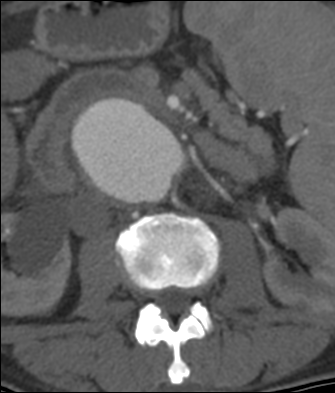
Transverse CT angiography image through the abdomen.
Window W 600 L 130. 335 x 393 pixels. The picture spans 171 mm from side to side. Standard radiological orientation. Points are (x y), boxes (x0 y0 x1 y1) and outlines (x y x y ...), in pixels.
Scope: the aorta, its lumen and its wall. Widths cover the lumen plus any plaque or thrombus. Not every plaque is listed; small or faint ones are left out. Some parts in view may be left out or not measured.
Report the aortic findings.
Abdominal aorta (71 96 180 205): aneurysm, short axis about 48 mm (oblique cut). Non-calcified wall material: (144 203), on the posterior side, near 40 HU.